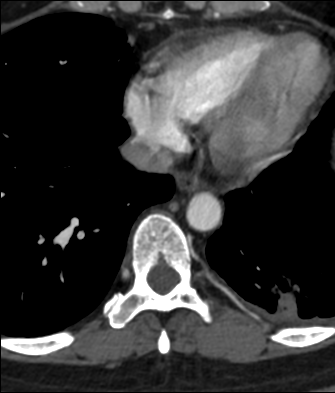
Transverse CT angiogram image through the chest.
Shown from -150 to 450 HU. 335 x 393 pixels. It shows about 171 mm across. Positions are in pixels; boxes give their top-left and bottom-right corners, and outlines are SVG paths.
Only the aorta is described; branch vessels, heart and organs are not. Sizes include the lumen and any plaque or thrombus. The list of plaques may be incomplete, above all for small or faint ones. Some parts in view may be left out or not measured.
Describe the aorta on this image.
Descending aorta: x1=189 y1=197 x2=218 y2=228
- finding: normal
- size: diameter about 16 mm